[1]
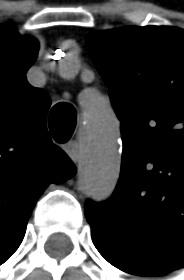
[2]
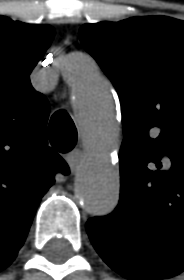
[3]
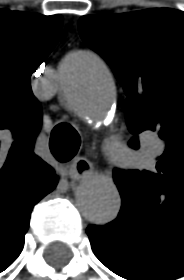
CT of the aorta, axial stack going downward.
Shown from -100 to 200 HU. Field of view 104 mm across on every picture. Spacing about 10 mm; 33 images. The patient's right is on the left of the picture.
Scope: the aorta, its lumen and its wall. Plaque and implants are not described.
Images 1-3 pass through the ascending aorta, aortic arch and descending aorta.
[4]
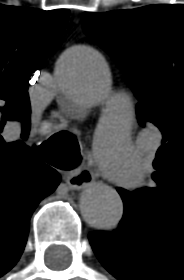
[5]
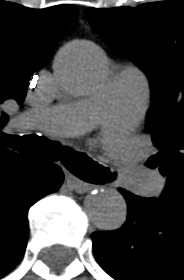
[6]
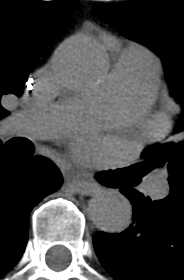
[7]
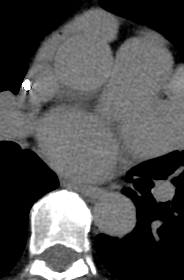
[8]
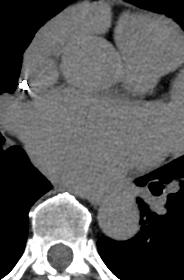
Images 4 to 8: ascending aorta and descending aorta.
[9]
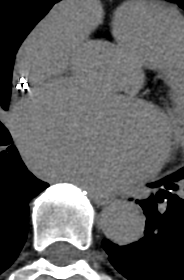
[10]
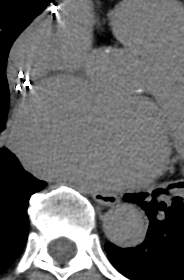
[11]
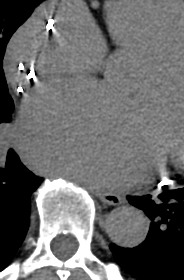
Images 9 to 11: proximal ascending aorta and descending aorta.
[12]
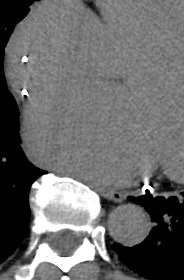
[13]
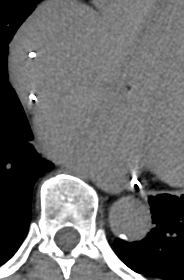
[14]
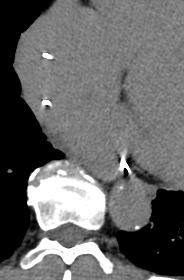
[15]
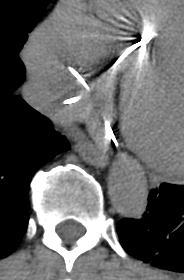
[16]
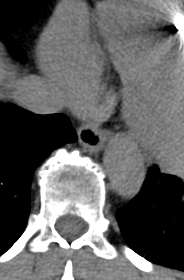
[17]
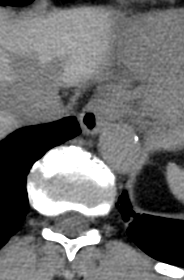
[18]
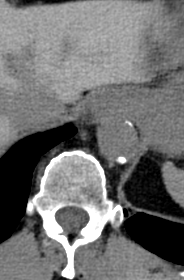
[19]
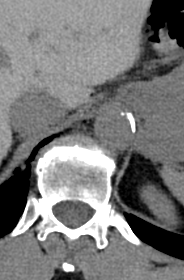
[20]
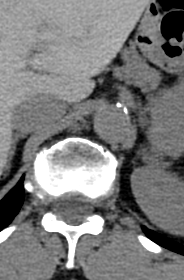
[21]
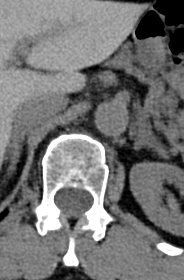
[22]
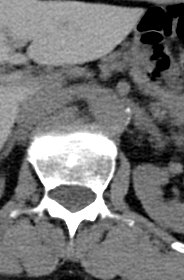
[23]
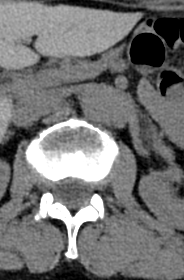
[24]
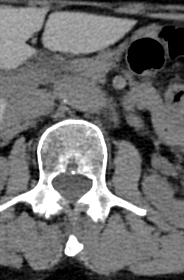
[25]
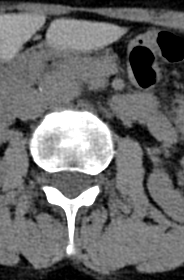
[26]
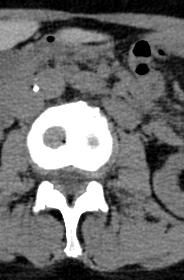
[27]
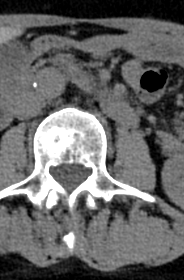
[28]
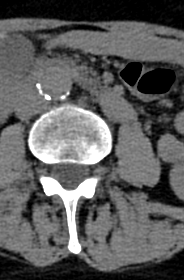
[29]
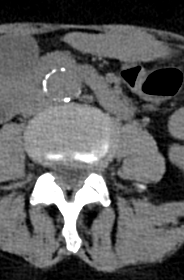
Images 25-29 pass through the abdominal aorta.
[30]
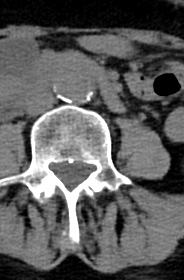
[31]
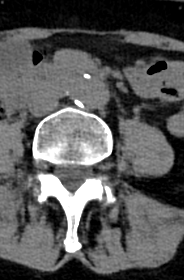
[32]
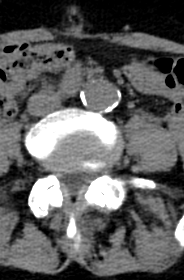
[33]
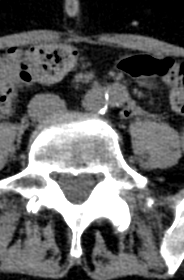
Images 30-33 pass through the abdominal aorta and aortic bifurcation.
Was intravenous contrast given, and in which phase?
No intravenous contrast. Attenuation in the aorta is near 40 HU.
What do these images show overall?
No significant aortic disease.